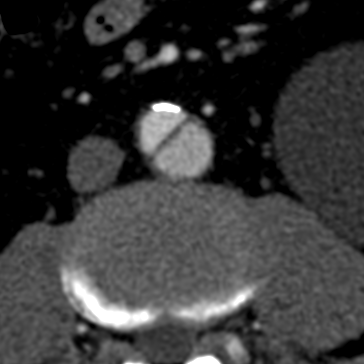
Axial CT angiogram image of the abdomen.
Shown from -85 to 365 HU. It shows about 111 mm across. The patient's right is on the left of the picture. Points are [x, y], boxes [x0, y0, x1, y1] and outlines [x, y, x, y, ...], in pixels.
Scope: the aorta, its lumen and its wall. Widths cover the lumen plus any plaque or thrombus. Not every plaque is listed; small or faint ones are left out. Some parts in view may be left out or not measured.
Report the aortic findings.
Abdominal aorta: [142, 104, 209, 178]
- finding: dissected, with a true and a false lumen
- size: 24 x 20 mm
- true lumen: [155, 129], along the right anterior wall
- false lumen: [188, 154], on the left posterior side, about 180 HU
- non-calcified plaque or thrombus: [174, 134]
- wall calcification: [168, 107], along the anterior wall